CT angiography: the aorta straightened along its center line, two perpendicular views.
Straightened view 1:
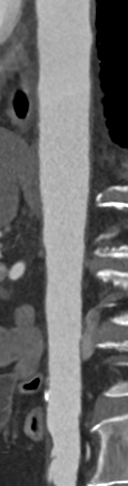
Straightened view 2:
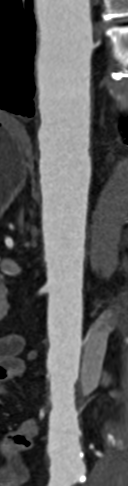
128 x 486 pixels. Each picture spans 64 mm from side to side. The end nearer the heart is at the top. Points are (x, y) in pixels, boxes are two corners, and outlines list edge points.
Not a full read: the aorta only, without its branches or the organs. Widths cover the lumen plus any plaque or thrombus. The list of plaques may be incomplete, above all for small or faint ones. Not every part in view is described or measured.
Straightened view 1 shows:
Aorta from the descending thoracic part to the abdominal part (36, 0)-(91, 485): single lumen, without aneurysm or stenosis, up to about 26 mm wide on this picture. Non-calcified plaque or thrombus: (50, 446), near 40 HU. Wall calcification: (47, 394).
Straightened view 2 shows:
Aorta from the descending thoracic part to the abdominal part (37, 0)-(92, 485): not aneurysmal, dissected or narrowed, greatest width here about 26 mm. Non-calcified plaque or thrombus: (77, 397). Wall calcification: (81, 454); (83, 478).
IMPRESSION
No aneurysm, dissection or stenosis here. Atherosclerosis, with calcified and non-calcified wall material.